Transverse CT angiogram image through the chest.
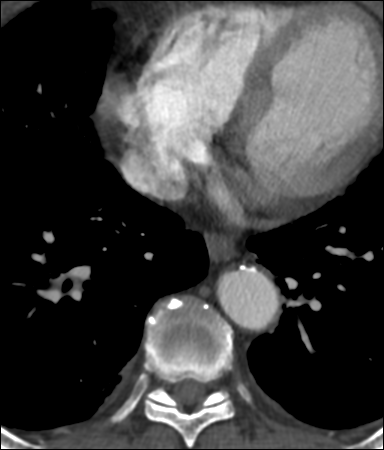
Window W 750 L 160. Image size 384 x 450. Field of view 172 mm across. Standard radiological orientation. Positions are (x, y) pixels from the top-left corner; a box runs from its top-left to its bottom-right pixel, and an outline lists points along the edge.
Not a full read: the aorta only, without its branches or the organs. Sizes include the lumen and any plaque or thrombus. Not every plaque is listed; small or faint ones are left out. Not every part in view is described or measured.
FINDINGS
Descending aorta (219, 269)-(276, 329): not aneurysmal, dissected or narrowed, short axis about 24 mm (oblique cut). Lumen: about 290 HU. Wall calcification: (252, 269), on the anterior side.
Impression:
No aneurysm, dissection or stenosis here. Calcified plaque.